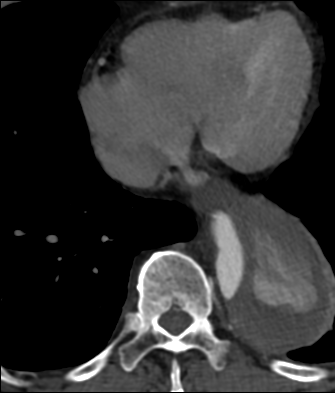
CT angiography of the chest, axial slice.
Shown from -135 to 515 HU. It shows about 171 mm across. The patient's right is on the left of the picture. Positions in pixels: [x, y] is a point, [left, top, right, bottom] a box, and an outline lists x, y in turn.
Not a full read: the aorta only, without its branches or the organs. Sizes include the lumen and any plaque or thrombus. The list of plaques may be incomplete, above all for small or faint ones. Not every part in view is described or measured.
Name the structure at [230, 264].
True lumen of the descending aorta.
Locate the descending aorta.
[214, 200, 326, 353].
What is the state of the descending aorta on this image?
Aneurysm with dissection.
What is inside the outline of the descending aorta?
True lumen: outline [219, 212, 223, 212, 230, 218, 243, 256, 241, 279, 233, 295, 228, 299, 220, 290, 216, 273, 219, 248, 214, 234, 214, 221, 219, 217], on the right anterior side. False lumen: outline [262, 277, 272, 285, 281, 283, 289, 289, 292, 297, 295, 297, 296, 293, 291, 288, 299, 287, 303, 293, 303, 306, 300, 307, 297, 304, 294, 306, 289, 302, 280, 302, 278, 299, 274, 304, 267, 303, 259, 296, 261, 292, 255, 290, 254, 281, 259, 282], on the left posterior side, near 180 HU. Non-calcified plaque or thrombus: [256, 322].
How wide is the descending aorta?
Short axis about 53 mm (oblique cut).